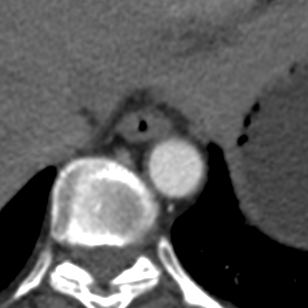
Axial CT angiogram image of the aorta.
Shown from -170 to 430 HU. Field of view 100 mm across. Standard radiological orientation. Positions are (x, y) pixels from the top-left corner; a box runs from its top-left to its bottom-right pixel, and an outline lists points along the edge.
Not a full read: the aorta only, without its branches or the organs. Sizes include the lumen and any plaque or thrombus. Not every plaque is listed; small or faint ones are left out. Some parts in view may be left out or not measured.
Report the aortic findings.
[{"segment": "aorta", "location": "(151, 142)-(201, 195)", "finding": "normal", "size": "diameter about 17 mm"}]